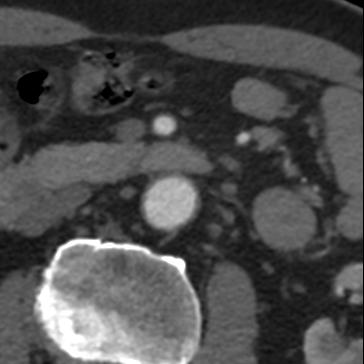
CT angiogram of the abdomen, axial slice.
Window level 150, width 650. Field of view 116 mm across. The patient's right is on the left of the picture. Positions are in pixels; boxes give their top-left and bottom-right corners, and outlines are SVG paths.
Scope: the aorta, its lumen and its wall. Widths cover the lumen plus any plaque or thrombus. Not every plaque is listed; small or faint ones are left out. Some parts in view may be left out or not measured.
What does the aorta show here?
Abdominal aorta: outline M167 176H179L190 183L195 192V208L181 224L158 228L145 215V194L156 181Z
- finding: single lumen, without aneurysm or stenosis
- size: measuring 18 by 16 mm